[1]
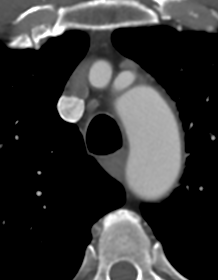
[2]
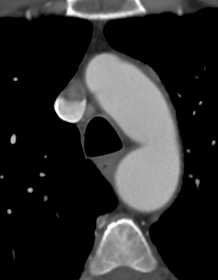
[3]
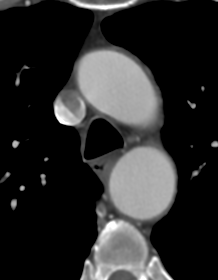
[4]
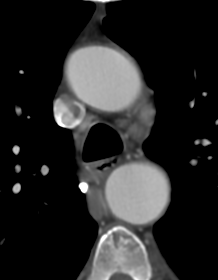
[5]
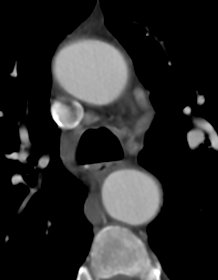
Axial CT angiogram series of the aorta from top to bottom.
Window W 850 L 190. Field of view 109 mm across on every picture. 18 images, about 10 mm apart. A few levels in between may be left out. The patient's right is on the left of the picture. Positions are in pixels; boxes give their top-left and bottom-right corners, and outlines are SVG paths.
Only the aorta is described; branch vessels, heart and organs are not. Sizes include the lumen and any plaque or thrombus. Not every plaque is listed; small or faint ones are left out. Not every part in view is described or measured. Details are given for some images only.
Image 5. Ascending aorta outline M79 41H100L110 45L121 55L126 67L125 83L120 92L110 101L94 103L79 98L70 93L56 76L57 55L63 48Z: no aneurysm, dissection or stenosis, diameter about 34 mm. Descending aorta outline M119 170H134L145 174L156 185L157 207L154 214L141 223H129L114 218L104 205V181L110 174Z: normal, about 28 mm across.
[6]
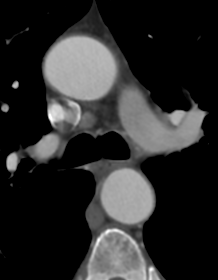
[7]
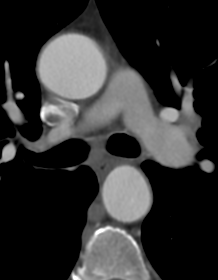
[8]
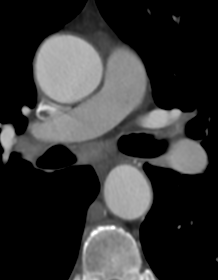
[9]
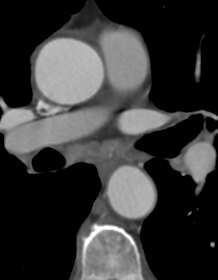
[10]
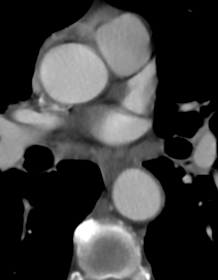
Image 8. Ascending aorta outline M53 36H72L83 40L94 49L101 63V76L94 89L74 101H58L50 97L37 80V55L44 43Z: single lumen, without aneurysm or stenosis, about 33 mm across. Descending aorta outline M121 165L135 168L142 175L149 189L148 205L134 218H124L116 214L108 206L104 194L107 177L117 166Z: unremarkable, 27 x 22 mm.
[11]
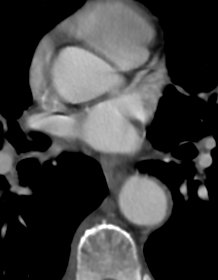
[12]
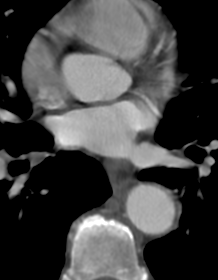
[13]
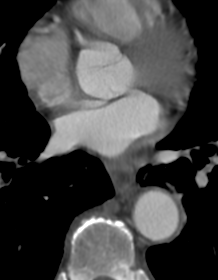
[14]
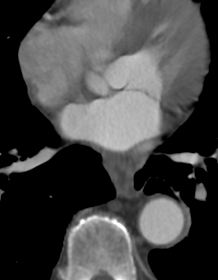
Image 11. Proximal ascending aorta outline M67 47L83 49L109 64L120 77V84L114 90L102 91L84 101H67L53 84V65Z: single lumen, without aneurysm or stenosis, short axis about 26 mm (oblique cut). Descending aorta outline M131 177L145 178L161 189L165 198V208L164 215L158 222L137 223L123 212L121 193Z: unremarkable, 25 x 22 mm.
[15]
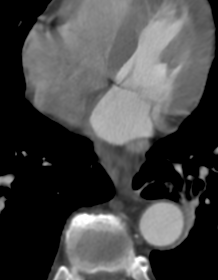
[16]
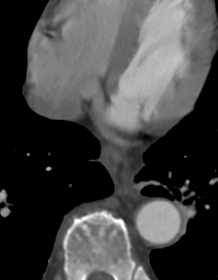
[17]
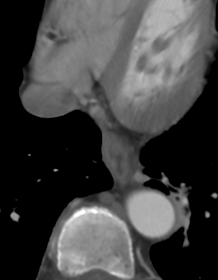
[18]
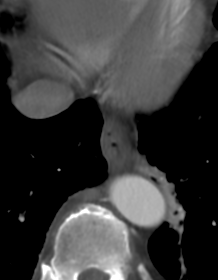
Image 18. Descending aorta outline M123 177H140L152 184L161 194L164 212L156 223L133 222L123 215L111 200L112 184L118 178Z: unremarkable, about 21 mm wide, cut at a slant.
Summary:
Mild dilatation of the descending aorta, seen from images 3 to 4. In the parts described, no dissection or stenosis on these images.